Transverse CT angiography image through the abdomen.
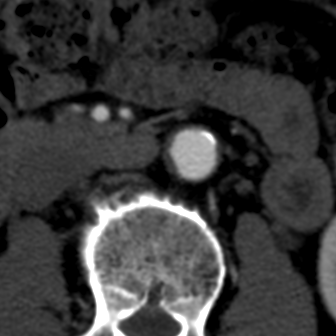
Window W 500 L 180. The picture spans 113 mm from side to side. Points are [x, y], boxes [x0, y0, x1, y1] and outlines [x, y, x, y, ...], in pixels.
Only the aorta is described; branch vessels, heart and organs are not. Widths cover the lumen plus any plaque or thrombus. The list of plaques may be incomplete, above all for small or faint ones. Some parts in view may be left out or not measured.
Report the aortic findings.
Abdominal aorta: [165, 122, 222, 179]
- finding: not aneurysmal, dissected or narrowed
- size: about 20 mm across
- lumen: [193, 155], about 270 HU
- wall calcification: [209, 136], on the left anterior side